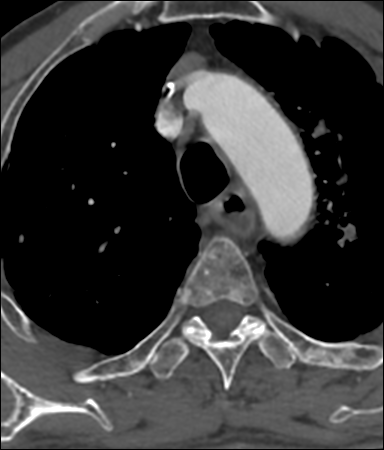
Transverse CT angiogram image through the upper chest.
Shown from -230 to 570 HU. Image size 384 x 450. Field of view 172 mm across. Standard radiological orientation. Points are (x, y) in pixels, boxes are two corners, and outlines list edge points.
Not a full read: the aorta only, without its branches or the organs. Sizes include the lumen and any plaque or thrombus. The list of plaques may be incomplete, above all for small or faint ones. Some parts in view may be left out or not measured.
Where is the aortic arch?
Outline (198, 71) (236, 75) (251, 84) (275, 108) (296, 137) (311, 174) (312, 205) (306, 221) (291, 236) (276, 237) (266, 229) (257, 203) (249, 194) (233, 164) (210, 137) (201, 122) (201, 116) (196, 111) (189, 111) (183, 104) (186, 77).
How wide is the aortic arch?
Cut lengthwise, about 30 mm wide.
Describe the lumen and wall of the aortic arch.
Patent lumen: about 350 HU.
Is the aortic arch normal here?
No aneurysm, dissection or stenosis.